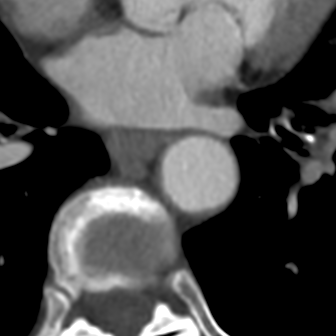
Axial CT angiography image of the chest.
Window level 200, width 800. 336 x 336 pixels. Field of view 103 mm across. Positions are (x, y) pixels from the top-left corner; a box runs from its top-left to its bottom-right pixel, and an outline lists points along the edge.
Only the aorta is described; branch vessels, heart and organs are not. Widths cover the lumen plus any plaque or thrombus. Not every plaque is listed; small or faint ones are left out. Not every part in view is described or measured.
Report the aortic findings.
Descending thoracic aorta (165, 138)-(231, 209): single lumen, without aneurysm or stenosis, measuring 22 by 21 mm.